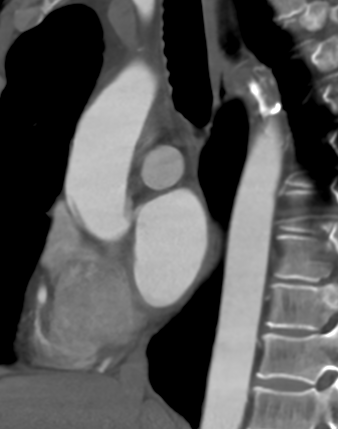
Oblique sagittal (candy-cane) CT angiogram reformat of the thoracic aorta.
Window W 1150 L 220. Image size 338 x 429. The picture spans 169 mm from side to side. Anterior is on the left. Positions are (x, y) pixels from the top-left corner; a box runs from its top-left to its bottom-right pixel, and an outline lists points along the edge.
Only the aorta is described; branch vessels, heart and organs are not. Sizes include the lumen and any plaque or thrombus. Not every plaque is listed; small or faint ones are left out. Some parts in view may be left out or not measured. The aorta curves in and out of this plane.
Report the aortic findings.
Ascending aorta outline (138, 49) (146, 55) (143, 58) (147, 60) (139, 62) (154, 75) (156, 87) (125, 183) (125, 200) (132, 212) (131, 221) (118, 239) (109, 242) (90, 232) (71, 212) (66, 200) (66, 177) (83, 115) (99, 94) (125, 68) (136, 62) (130, 60) (136, 58) (130, 54): no aneurysm, dissection or stenosis, greatest width here about 30 mm. Non-calcified plaque or thrombus: (139, 57), about 60 HU.
Aorta from the descending thoracic part to the diaphragm outline (270, 120) (280, 142) (280, 173) (273, 196) (265, 279) (256, 326) (247, 399) (241, 422) (237, 428) (202, 428) (212, 357) (221, 315) (229, 233) (236, 198) (257, 135) (263, 131) (263, 125) (269, 124): no aneurysm, dissection or stenosis, up to about 20 mm wide on this picture.